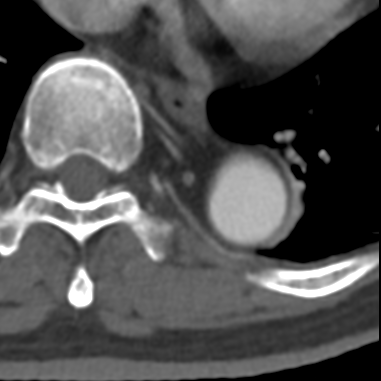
Transverse CT angiogram image through the chest.
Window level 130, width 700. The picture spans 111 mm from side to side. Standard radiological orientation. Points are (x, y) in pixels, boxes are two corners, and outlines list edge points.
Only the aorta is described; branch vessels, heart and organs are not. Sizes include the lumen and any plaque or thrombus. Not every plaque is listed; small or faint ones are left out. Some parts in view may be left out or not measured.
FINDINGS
Descending aorta (210, 163)-(292, 242): not aneurysmal, dissected or narrowed, measuring 24 by 23 mm. Lumen: about 270 HU. Non-calcified plaque or thrombus: outline (284, 178) (292, 188) (292, 216) (274, 237) (272, 230) (279, 226) (286, 205) (281, 181), on the left side.
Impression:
No aneurysm, dissection or stenosis here. Atherosclerosis, with non-calcified plaque or thrombus.